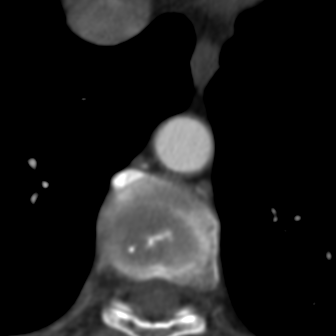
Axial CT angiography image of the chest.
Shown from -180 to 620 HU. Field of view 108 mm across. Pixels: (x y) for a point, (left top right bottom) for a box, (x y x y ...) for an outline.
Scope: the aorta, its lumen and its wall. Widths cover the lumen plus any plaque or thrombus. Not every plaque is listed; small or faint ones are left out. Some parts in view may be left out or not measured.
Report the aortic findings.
[{"segment": "descending thoracic aorta", "location": "(156 117 209 170)", "finding": "no aneurysm, dissection or stenosis", "size": "measuring 18 by 17 mm"}]